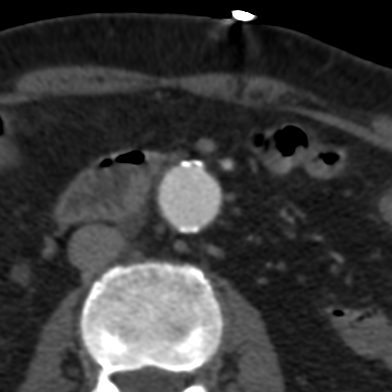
Transverse CT angiography image through the abdomen.
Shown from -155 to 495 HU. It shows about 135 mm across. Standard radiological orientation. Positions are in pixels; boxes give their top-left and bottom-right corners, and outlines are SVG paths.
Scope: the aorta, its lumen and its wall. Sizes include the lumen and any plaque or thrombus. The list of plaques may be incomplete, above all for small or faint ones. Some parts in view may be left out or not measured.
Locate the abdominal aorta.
x1=160 y1=160 x2=220 y2=232.
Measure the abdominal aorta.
25 x 21 mm.
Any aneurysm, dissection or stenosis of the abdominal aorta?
Not aneurysmal, dissected or narrowed.
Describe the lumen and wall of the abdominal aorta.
Lumen: near 280 HU. Wall calcification: (x=185, y=164), on the anterior side; (x=194, y=229), along the posterior wall.